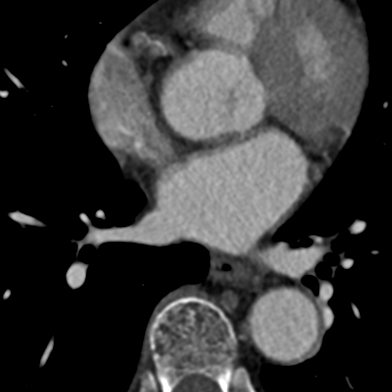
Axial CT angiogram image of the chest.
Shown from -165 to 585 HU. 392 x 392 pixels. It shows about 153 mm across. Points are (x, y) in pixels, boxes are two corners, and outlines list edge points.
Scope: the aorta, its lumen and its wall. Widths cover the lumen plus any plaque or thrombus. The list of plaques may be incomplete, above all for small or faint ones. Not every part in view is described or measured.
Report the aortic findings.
Proximal ascending aorta: outline (206, 51) (245, 56) (250, 72) (264, 89) (262, 110) (260, 119) (250, 127) (193, 138) (177, 131) (170, 124) (165, 115) (163, 96) (170, 78) (182, 66) (189, 65)
- finding: no dissection or stenosis seen; the true width is hard to judge on this cut
- size: about 33 mm wide, cut at a slant
Descending aorta: outline (280, 290) (293, 290) (303, 295) (314, 306) (317, 321) (317, 333) (310, 347) (298, 358) (289, 360) (266, 354) (253, 335) (256, 304) (269, 293)
- finding: single lumen, without aneurysm or stenosis
- size: diameter about 26 mm